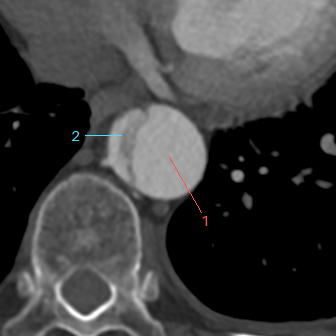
Axial CT angiogram image of the chest.
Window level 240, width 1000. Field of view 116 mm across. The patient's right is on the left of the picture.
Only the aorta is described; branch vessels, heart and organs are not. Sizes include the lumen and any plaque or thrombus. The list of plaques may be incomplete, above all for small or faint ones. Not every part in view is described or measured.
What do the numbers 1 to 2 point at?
1. False lumen of the descending aorta.
2. True lumen of the descending aorta.
Dissection of the descending aorta.